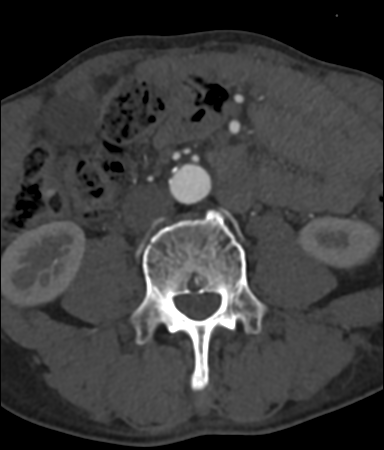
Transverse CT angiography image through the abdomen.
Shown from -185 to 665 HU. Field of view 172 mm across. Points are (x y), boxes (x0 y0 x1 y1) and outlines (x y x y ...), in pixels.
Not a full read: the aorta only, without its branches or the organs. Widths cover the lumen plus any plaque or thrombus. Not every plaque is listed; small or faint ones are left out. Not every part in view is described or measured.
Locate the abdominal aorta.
(170 165 210 203).
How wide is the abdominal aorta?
Diameter about 18 mm.
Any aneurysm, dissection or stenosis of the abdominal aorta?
Not aneurysmal, dissected or narrowed.
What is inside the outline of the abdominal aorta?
Lumen: near 380 HU.